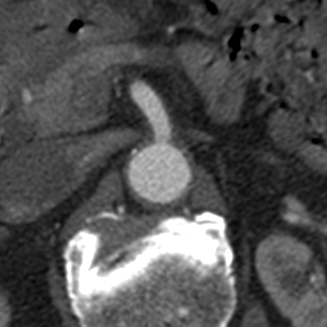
CT angiogram of the abdomen, axial slice.
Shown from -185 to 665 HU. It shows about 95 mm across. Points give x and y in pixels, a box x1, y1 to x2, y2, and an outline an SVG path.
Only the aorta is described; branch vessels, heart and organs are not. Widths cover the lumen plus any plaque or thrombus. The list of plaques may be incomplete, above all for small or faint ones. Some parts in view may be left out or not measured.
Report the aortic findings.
Abdominal aorta: outline M155 129H168L196 155L200 166L196 196L172 213L142 208L125 184L130 152Z
- finding: single lumen, without aneurysm or stenosis
- size: diameter about 23 mm
- lumen: outline M155 129H168L166 141L182 152L191 173L184 192L164 202L142 197L128 178L132 155L155 143Z
- non-calcified wall material: (x=184, y=199), on the left posterior side